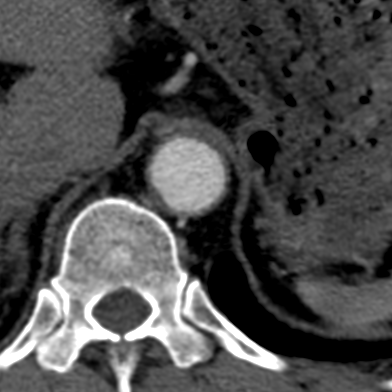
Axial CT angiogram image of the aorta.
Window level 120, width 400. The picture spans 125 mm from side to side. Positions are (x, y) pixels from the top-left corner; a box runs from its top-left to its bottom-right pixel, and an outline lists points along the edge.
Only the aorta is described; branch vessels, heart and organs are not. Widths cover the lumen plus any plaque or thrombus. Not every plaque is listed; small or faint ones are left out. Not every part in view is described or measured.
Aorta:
Aorta (150, 137)-(223, 211): single lumen, without aneurysm or stenosis, measuring 24 by 22 mm. Patent lumen: near 200 HU.
Conclusion:
No aneurysm, dissection or stenosis here.